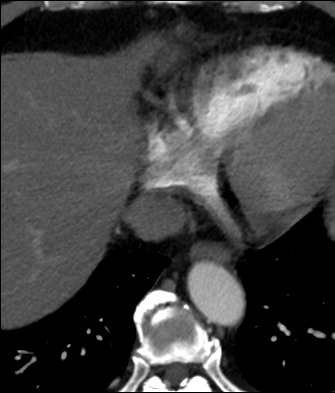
Axial CT angiogram image of the chest.
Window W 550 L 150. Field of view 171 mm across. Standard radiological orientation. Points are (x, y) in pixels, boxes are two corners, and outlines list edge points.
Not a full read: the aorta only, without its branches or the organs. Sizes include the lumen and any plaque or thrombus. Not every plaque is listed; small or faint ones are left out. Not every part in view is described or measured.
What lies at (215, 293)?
Patent lumen of the descending aorta.
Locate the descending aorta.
(189, 263)-(243, 324).
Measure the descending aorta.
About 23 mm wide, cut at a slant.
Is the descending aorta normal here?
Single lumen, without aneurysm or stenosis.
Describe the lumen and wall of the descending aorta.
Patent lumen: near 230 HU.